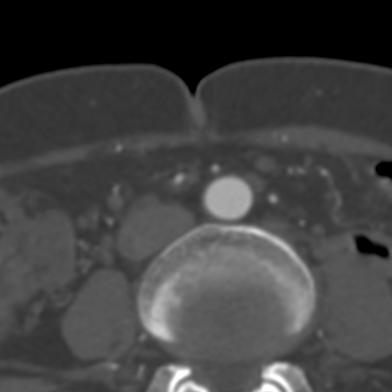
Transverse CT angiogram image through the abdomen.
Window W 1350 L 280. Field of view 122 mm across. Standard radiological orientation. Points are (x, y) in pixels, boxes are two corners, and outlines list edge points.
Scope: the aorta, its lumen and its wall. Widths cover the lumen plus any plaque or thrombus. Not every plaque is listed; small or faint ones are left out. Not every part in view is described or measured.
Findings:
Abdominal aorta outline (220, 177) (238, 177) (250, 188) (250, 206) (235, 219) (217, 217) (204, 204) (206, 189): unremarkable, diameter about 14 mm. Patent lumen: about 490 HU.
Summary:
Normal aorta here.